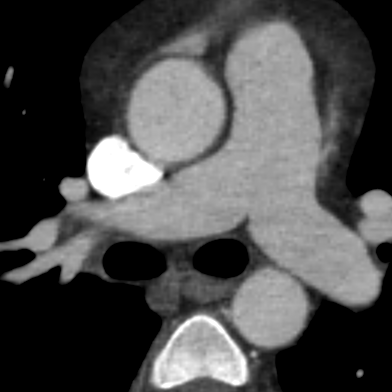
CT of the chest, axial slice.
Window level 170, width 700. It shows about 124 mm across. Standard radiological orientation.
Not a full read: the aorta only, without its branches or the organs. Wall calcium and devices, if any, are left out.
Aortic parts shown: ascending aorta and descending aorta.
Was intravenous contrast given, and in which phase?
Contrast-enhanced, arterial phase. The aortic blood measures about 280 HU.
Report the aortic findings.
Normal aorta.